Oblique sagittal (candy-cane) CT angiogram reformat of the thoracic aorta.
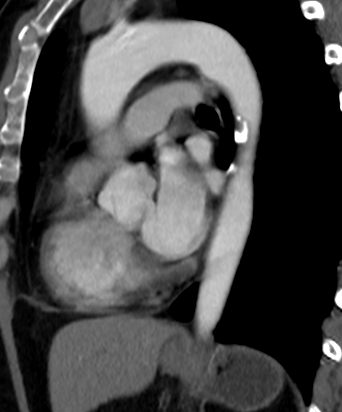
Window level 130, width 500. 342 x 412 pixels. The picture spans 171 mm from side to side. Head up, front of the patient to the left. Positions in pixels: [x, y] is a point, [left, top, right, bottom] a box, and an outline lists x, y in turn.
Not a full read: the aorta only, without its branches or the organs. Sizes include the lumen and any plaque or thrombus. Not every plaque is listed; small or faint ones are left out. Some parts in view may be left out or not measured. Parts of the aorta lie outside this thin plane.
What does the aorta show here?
Aorta from the ascending part to the descending thoracic part: outline [117, 22, 210, 24, 228, 34, 246, 57, 258, 90, 262, 115, 254, 139, 234, 140, 236, 105, 226, 87, 198, 63, 176, 59, 143, 73, 116, 115, 97, 123, 84, 104, 85, 63, 92, 45]
- finding: not aneurysmal, dissected or narrowed
- size: greatest width here about 27 mm
- non-calcified wall material: [234, 112]; [238, 127]
- calcified plaque: [238, 137]; [239, 118]
Descending thoracic aorta: outline [233, 164, 241, 168, 244, 165, 245, 168, 249, 167, 249, 218, 220, 311, 216, 320, 206, 330, 200, 328, 198, 311, 200, 290, 206, 280, 210, 249, 232, 185, 232, 177, 228, 172]
- finding: single lumen, without aneurysm or stenosis
- size: cut off-center by this plane
- calcified plaque: [231, 167]